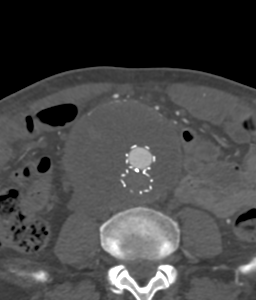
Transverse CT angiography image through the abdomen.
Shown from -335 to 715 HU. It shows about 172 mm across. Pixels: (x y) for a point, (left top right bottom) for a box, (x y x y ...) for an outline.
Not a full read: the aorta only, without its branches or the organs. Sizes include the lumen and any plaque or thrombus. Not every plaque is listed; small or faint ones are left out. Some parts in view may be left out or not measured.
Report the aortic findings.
Abdominal aorta: (66 99 182 204)
- finding: aneurysmal dilatation
- size: measuring 79 by 71 mm
- lumen: outline (136 146 147 148 150 153 147 160 151 160 148 165 145 164 138 169 134 165 131 166 127 160 127 154), on the left side
- non-calcified wall material: (97 146), around most of the circumference
Bright stent struts ring the lumen.